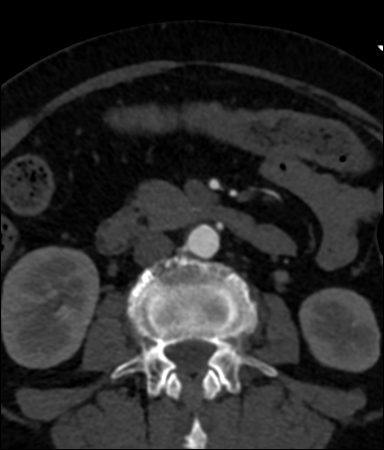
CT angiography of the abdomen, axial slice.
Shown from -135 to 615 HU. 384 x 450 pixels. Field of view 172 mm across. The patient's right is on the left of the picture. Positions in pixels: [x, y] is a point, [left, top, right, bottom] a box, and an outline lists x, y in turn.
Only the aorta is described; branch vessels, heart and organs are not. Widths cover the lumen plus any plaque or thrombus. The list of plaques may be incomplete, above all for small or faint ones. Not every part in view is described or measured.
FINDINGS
Abdominal aorta [188, 225, 218, 257]: no aneurysm, dissection or stenosis, diameter about 14 mm.
Conclusion:
No aneurysm, dissection or stenosis here.